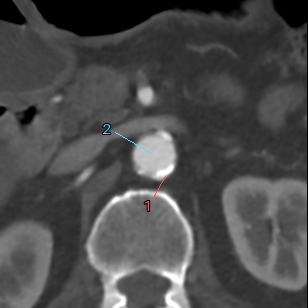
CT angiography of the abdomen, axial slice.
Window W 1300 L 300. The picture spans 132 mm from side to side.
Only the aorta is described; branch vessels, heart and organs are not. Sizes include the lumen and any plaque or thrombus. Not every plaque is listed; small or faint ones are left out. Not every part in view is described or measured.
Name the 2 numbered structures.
1. Calcified plaque in the abdominal aorta.
2. Patent lumen of the abdominal aorta.
No aneurysm, dissection or stenosis here. Atherosclerosis, with aortic wall calcification.